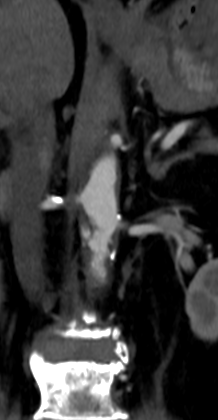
CT angiogram of the abdomen, coronal view.
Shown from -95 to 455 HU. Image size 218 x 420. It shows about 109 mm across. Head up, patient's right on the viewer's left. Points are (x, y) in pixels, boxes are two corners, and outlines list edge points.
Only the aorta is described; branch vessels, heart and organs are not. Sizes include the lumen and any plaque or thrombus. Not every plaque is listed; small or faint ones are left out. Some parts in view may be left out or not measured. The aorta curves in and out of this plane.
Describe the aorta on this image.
Abdominal aorta outline (104, 158) (113, 158) (115, 180) (112, 191) (115, 216) (119, 218) (109, 235) (101, 262) (94, 262) (95, 250) (89, 242) (94, 232) (98, 230) (98, 226) (85, 208) (84, 196) (93, 171): single lumen, without aneurysm or stenosis, greatest width here about 15 mm. Calcified plaque: (118, 217).